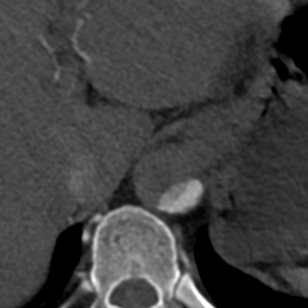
Transverse CT angiography image through the aorta.
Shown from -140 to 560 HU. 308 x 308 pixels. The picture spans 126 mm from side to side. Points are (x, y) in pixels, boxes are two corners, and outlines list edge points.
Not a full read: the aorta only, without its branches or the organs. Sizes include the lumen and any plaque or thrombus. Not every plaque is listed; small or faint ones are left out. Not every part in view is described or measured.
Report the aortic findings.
Aorta (133, 143)-(203, 212): dissected, with a true and a false lumen, measuring 29 by 28 mm. True lumen: outline (191, 181) (198, 181) (201, 191) (189, 206) (172, 212) (158, 207) (165, 195) (171, 200) (177, 200), on the left posterior side, about 290 HU. False lumen: (164, 170), near 50 HU.